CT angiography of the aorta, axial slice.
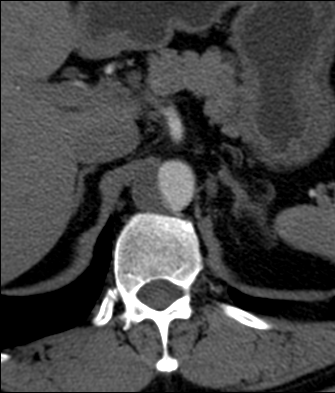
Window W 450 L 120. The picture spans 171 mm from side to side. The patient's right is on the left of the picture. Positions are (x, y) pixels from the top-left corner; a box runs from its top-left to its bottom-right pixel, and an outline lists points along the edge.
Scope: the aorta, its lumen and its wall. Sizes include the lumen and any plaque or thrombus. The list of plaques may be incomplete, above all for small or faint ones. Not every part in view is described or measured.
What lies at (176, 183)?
True lumen of the aorta.
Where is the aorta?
(134, 162)-(193, 213).
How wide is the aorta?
Measuring 32 by 26 mm.
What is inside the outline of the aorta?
True lumen: outline (171, 162) (185, 164) (193, 176) (192, 195) (180, 210) (174, 210) (169, 206) (157, 182) (159, 167), along the left wall. Non-calcified wall material: outline (152, 165) (158, 166) (156, 182) (165, 199) (164, 202) (170, 208) (162, 213) (153, 213) (143, 209) (134, 194) (136, 177) (143, 169), on the right side, about 30 HU.
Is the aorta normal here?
Dissection.